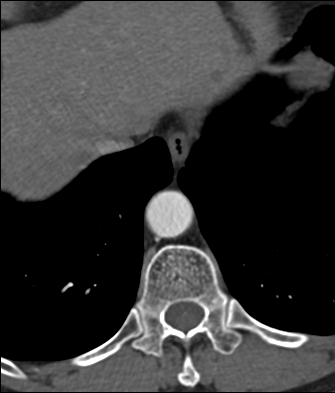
CT angiography of the aorta, axial slice.
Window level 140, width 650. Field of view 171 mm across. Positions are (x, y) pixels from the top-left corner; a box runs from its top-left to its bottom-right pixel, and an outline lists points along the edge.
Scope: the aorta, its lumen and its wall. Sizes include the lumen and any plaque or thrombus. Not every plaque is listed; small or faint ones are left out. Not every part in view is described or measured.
FINDINGS
Aorta (148, 191)-(190, 236): not aneurysmal, dissected or narrowed, diameter about 23 mm.
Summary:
No aneurysm, dissection or stenosis here.